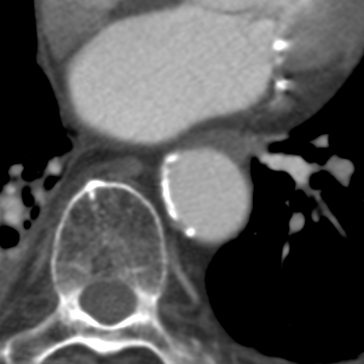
Axial CT angiogram image of the chest.
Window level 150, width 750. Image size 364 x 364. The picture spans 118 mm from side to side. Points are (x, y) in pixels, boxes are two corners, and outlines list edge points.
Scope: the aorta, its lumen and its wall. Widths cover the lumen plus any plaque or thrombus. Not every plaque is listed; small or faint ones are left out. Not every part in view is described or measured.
Findings:
Descending thoracic aorta (161, 151)-(257, 243): not aneurysmal, dissected or narrowed, short axis about 28 mm (oblique cut). Lumen: outline (186, 151) (215, 151) (233, 163) (242, 178) (246, 208) (240, 222) (225, 237) (205, 239) (196, 224) (183, 221) (185, 215) (176, 202) (179, 196) (173, 191) (175, 178) (171, 170) (178, 159) (185, 160). Non-calcified wall material: outline (240, 167) (246, 169) (255, 183) (257, 207) (248, 226) (228, 239) (227, 234) (237, 228) (247, 208) (247, 188), on the left side, about 0 HU. Wall calcification: (190, 232), along the right posterior wall.
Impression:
No aneurysm, dissection or stenosis here. Atherosclerosis, with calcified plaque and non-calcified plaque or thrombus.